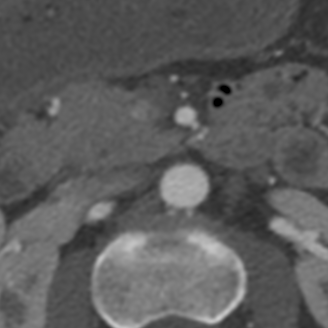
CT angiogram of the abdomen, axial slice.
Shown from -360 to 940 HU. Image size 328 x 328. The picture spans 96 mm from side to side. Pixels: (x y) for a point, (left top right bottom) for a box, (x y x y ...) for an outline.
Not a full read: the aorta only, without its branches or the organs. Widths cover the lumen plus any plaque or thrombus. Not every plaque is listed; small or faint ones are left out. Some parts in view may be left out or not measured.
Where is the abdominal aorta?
Outline (178 164 199 167 206 176 206 195 194 207 173 207 161 197 163 174).
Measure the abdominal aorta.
Measuring 14 by 13 mm.
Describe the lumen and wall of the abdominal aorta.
Lumen: near 480 HU.
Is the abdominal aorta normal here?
Unremarkable.